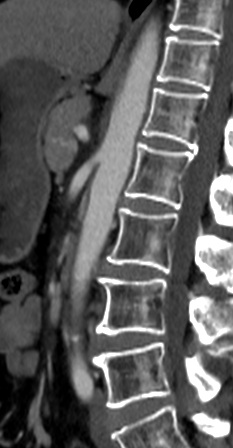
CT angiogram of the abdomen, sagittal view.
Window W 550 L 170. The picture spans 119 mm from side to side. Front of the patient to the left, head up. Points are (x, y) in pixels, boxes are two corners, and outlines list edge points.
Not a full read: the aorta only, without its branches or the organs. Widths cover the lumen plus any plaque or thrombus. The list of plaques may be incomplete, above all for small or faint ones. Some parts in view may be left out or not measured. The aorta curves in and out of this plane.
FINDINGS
Aorta from the diaphragm to the abdominal part outline (147, 31) (155, 31) (157, 56) (148, 82) (144, 112) (133, 138) (129, 167) (114, 204) (111, 224) (84, 289) (81, 295) (74, 295) (76, 258) (98, 171) (99, 151) (133, 63) (132, 52) (140, 47): not aneurysmal, dissected or narrowed, greatest width here about 16 mm.
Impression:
No aneurysm, dissection or stenosis here.